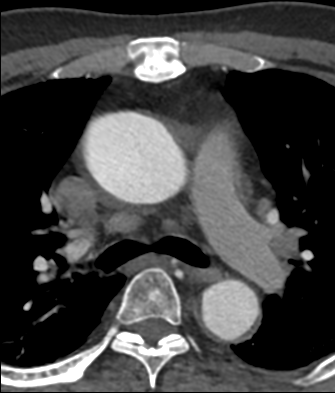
CT angiogram of the chest, axial slice.
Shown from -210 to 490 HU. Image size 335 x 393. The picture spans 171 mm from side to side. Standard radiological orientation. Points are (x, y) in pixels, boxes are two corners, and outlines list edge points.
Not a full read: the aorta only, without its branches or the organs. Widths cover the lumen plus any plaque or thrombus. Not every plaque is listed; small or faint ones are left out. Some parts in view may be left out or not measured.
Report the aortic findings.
Ascending aorta (84, 113)-(186, 202): mildly dilated, about 43 mm wide, cut at a slant.
Descending thoracic aorta (194, 280)-(258, 340): mildly dilated, about 32 mm across. Contrast-filled lumen: about 290 HU. Non-calcified wall material: (198, 311), along the right wall; (249, 332), on the left posterior side.